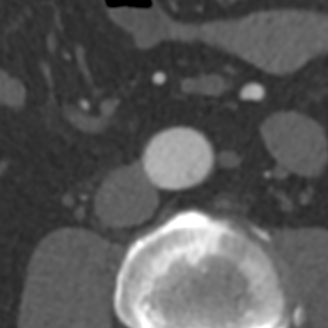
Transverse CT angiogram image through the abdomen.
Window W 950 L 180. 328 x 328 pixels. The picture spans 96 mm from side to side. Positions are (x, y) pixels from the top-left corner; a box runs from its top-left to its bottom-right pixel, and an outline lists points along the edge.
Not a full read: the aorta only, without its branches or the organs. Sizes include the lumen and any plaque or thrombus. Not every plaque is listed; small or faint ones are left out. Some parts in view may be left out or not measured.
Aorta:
Abdominal aorta (144, 128)-(212, 187): unremarkable, 20 x 18 mm. Patent lumen: near 340 HU.
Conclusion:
Normal aorta here.